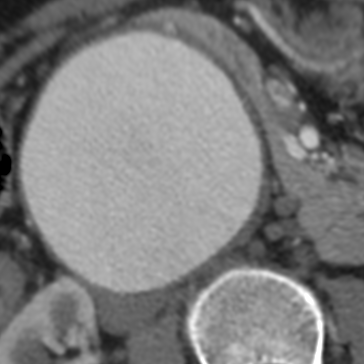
Axial CT angiogram image of the abdomen.
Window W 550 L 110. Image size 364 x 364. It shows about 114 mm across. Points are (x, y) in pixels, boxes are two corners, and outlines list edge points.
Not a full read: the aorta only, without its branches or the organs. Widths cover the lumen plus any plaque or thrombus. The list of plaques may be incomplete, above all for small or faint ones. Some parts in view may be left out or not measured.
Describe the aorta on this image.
[{"segment": "abdominal aorta", "location": "(20, 30)-(262, 291)", "finding": "aneurysmal dilatation", "size": "about 78 mm across"}]